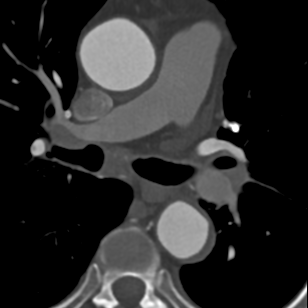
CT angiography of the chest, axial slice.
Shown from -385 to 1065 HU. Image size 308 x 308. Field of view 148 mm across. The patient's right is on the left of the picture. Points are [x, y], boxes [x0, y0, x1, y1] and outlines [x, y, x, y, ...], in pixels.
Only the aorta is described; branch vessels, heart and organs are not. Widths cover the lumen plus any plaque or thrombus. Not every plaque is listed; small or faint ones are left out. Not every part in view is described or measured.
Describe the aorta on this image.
Ascending aorta [81, 18, 154, 90]: slightly wide (borderline), with no dissection or stenosis, about 35 mm across.
Descending aorta [157, 198, 211, 259]: single lumen, without aneurysm or stenosis, about 28 mm across. Patent lumen: outline [177, 201, 194, 208, 207, 221, 204, 243, 196, 252, 186, 257, 171, 253, 162, 244, 157, 233, 157, 226, 163, 212]. Non-calcified plaque or thrombus: [193, 204], on the anterior side; [205, 250], on the left posterior side.